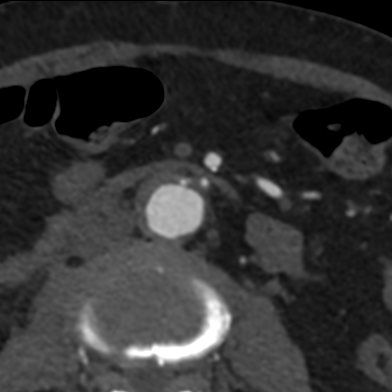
Axial CT angiography image of the abdomen.
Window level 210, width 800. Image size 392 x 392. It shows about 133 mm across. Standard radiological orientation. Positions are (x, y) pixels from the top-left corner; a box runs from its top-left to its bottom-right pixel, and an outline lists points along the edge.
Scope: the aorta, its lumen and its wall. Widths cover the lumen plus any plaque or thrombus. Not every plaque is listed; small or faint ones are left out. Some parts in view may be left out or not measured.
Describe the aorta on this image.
[{"segment": "abdominal aorta", "location": "outline (164, 172) (185, 176) (198, 189) (202, 199) (200, 222) (191, 231) (175, 237) (154, 233) (141, 220) (137, 210) (141, 189) (154, 176)", "finding": "single lumen, without aneurysm or stenosis", "size": "measuring 23 by 21 mm", "lumen": "outline (168, 184) (187, 188) (202, 199) (200, 222) (191, 231) (175, 237) (156, 233) (149, 226) (145, 212) (153, 193), near 360 HU", "non-calcified plaque or thrombus": "outline (164, 172) (181, 174) (183, 179) (179, 184) (160, 185) (144, 209) (146, 218) (141, 219) (137, 210) (139, 193) (154, 176), along the right anterior wall, near 60 HU"}]